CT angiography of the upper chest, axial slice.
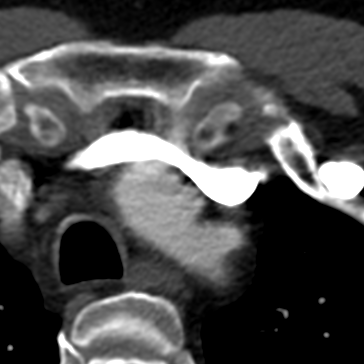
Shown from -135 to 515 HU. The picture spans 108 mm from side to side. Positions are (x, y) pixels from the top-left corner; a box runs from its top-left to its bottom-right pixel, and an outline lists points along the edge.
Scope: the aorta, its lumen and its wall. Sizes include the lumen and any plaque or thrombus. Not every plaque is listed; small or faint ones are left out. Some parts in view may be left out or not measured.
Findings:
Aortic arch outline (148, 160) (170, 165) (193, 186) (202, 199) (200, 222) (204, 226) (231, 228) (236, 233) (236, 243) (210, 264) (186, 264) (140, 234) (122, 214) (117, 184) (129, 165) (143, 165): single lumen, without aneurysm or stenosis, cut lengthwise, about 21 mm wide.
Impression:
No aneurysm, dissection or stenosis here.